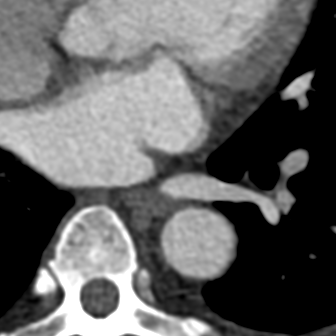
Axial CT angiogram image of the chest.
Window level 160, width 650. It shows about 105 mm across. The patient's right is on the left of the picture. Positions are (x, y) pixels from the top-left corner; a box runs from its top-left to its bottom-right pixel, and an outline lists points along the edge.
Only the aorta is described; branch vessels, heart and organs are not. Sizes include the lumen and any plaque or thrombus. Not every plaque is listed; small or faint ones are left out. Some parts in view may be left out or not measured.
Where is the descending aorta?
(162, 209)-(230, 275).
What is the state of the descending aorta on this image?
Normal.
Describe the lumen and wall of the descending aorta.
Lumen: near 280 HU.
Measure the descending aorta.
22 x 21 mm.